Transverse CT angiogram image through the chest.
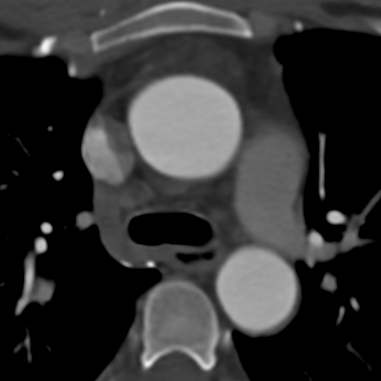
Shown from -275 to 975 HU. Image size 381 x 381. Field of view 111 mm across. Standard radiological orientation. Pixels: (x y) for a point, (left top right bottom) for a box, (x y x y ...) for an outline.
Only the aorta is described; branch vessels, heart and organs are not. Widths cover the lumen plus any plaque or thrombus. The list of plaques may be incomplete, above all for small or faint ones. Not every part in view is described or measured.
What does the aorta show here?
[{"segment": "ascending aorta", "location": "outline (169 78 208 81 222 90 238 111 236 143 229 157 210 174 184 176 164 172 142 155 136 142 131 125 133 104 152 85)", "finding": "no aneurysm, dissection or stenosis", "size": "measuring 32 by 29 mm", "patent lumen": "about 530 HU"},
{"segment": "descending aorta", "location": "outline (242 251 270 253 293 276 289 311 265 328 242 326 225 309 218 293 223 267)", "finding": "normal", "size": "diameter about 22 mm"}]